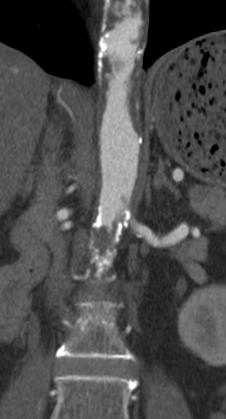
CT angiography of the abdomen, coronal view.
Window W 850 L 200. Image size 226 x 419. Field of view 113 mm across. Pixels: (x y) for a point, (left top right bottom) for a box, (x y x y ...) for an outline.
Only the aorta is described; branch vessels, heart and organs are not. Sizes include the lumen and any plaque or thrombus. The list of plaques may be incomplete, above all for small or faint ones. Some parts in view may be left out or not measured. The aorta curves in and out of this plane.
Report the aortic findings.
Aorta from the descending thoracic part to the abdominal part: (98 0 149 128)
- finding: non-enhancing thickening of the wall that narrows the lumen
- size: greatest width here about 23 mm
- patent lumen: outline (137 13 141 23 136 39 130 42 136 45 135 52 140 53 133 58 126 82 125 106 129 122 103 128 109 81 116 78 113 71 117 72 123 64 111 62 105 35 115 28 116 22 125 17 133 18)
- wall thickening: (108 72); (115 6); (137 6)
- calcified plaque: (103 47)
Abdominal aorta: outline (128 123 141 140 136 153 133 186 126 197 134 225 123 228 113 260 109 261 102 275 95 275 88 246 91 232 97 228 94 222 103 184 101 128 116 128)
- finding: no aneurysm, dissection or stenosis
- size: up to about 18 mm wide on this picture
- patent lumen: outline (128 123 131 124 131 128 139 138 136 174 133 186 126 197 126 211 117 215 111 222 111 227 108 228 99 211 102 207 100 202 103 184 102 164 105 162 100 157 101 130 116 128), near 350 HU
- non-calcified wall material: (103 239)
- calcified plaque: (98 219); (100 208); (120 226); (128 216); (140 141)